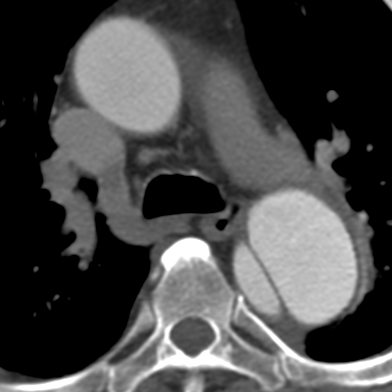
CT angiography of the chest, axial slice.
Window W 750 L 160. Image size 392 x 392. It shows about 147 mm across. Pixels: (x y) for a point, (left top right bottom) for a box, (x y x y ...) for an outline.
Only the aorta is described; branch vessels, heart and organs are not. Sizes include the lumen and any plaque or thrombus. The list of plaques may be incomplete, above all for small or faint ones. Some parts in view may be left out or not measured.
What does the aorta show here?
Ascending aorta: (75 18 181 132)
- finding: borderline calibre; not dissected or narrowed
- size: short axis about 36 mm (oblique cut)
Descending aorta: (234 188 359 324)
- finding: aneurysm with dissection
- size: short axis about 45 mm (oblique cut)
- true lumen: outline (250 208 254 210 254 240 259 263 284 299 279 302 279 315 259 312 234 273 235 248 242 241 248 244), on the right side, about 320 HU
- false lumen: (306 251), about 340 HU
The ascending aorta is spared here and on the rest of the scan: Stanford type B.